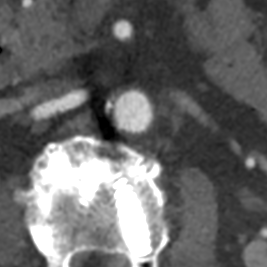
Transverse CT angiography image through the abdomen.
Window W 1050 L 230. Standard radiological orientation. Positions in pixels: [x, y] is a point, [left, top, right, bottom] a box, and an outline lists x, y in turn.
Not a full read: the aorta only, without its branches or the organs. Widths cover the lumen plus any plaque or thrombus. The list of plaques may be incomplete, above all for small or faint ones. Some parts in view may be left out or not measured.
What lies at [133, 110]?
Lumen of the abdominal aorta.
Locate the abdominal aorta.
[105, 90, 152, 133].
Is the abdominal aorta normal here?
No aneurysm, dissection or stenosis.
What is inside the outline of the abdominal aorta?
Lumen: about 520 HU.